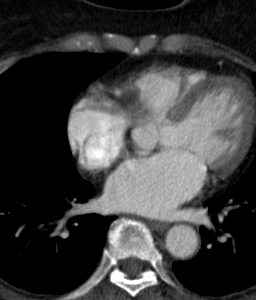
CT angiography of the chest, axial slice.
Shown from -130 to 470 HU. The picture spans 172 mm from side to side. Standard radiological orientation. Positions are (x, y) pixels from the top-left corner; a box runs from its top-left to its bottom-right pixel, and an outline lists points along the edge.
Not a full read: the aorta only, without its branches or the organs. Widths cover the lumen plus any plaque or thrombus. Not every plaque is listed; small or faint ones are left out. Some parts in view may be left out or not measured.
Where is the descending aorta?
(166, 226)-(197, 257).
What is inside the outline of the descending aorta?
Lumen: about 260 HU.
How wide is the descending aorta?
22 x 21 mm.
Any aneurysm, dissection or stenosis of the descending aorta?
No aneurysm, dissection or stenosis.